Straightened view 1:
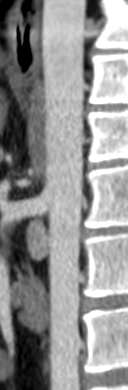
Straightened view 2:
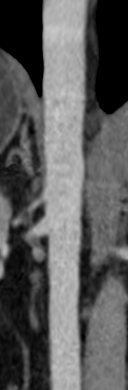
Straightened (curved planar) CT angiogram reformats of the aorta in two planes at right angles.
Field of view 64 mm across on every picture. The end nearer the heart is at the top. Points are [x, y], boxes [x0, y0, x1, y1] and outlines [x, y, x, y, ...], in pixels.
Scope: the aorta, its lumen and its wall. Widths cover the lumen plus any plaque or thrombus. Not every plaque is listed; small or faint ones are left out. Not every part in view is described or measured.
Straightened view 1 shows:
Aorta from the descending thoracic part to the abdominal part outline [44, 0, 85, 0, 81, 63, 82, 201, 77, 254, 78, 389, 51, 389, 51, 255, 47, 242, 50, 216, 44, 210, 41, 196, 47, 184, 47, 114, 41, 41]: unremarkable, up to about 22 mm wide on this picture.
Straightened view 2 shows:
Aorta from the descending thoracic part to the abdominal part outline [45, 0, 86, 0, 82, 35, 83, 109, 80, 129, 83, 173, 79, 206, 77, 299, 75, 302, 80, 389, 52, 389, 50, 236, 40, 228, 40, 221, 46, 215, 46, 201, 44, 200, 46, 176, 45, 59, 43, 48]: normal, up to about 20 mm wide on this picture.
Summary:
Normal aorta here.